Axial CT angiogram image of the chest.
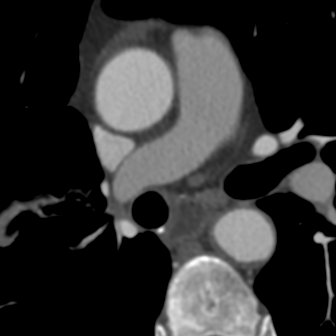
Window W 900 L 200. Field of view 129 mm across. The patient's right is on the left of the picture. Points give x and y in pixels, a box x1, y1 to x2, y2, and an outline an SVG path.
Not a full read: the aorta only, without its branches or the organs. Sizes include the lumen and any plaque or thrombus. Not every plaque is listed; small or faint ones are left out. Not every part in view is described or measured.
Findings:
Ascending aorta x1=96 y1=50 x2=172 y2=130: no aneurysm, dissection or stenosis, measuring 32 by 29 mm.
Descending thoracic aorta x1=211 y1=209 x2=273 y2=266: single lumen, without aneurysm or stenosis, diameter about 23 mm.
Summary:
No aneurysm, dissection or stenosis here.